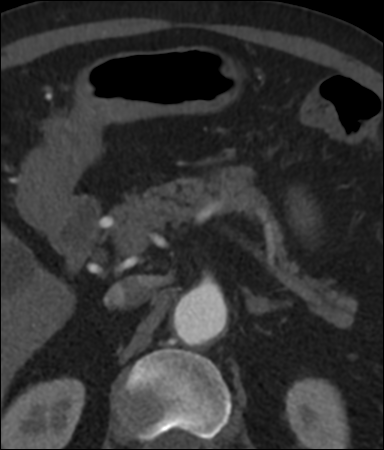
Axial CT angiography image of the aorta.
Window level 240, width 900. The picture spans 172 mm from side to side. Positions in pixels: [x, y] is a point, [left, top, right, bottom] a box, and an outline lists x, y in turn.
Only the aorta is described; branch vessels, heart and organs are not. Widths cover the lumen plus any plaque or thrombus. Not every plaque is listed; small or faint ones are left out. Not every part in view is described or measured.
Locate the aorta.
[174, 282, 225, 344].
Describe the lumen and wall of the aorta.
Patent lumen: near 370 HU.
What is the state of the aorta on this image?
Not aneurysmal, dissected or narrowed.
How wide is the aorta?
Short axis about 22 mm (oblique cut).